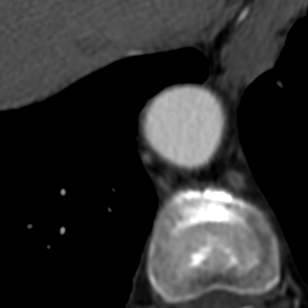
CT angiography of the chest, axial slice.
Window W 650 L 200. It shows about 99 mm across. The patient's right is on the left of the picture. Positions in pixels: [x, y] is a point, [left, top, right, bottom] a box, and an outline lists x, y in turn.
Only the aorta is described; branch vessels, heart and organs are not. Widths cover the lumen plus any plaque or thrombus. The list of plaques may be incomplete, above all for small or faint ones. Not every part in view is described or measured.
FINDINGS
Descending aorta [148, 89, 219, 165]: not aneurysmal, dissected or narrowed, 25 x 23 mm.
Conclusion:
No aneurysm, dissection or stenosis here.